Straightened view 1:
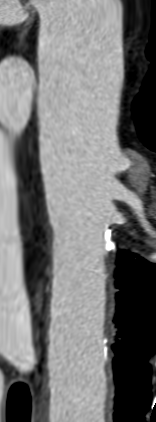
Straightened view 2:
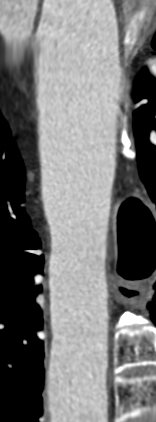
Straightened (curved planar) CT angiogram reformats of the aorta in two planes at right angles.
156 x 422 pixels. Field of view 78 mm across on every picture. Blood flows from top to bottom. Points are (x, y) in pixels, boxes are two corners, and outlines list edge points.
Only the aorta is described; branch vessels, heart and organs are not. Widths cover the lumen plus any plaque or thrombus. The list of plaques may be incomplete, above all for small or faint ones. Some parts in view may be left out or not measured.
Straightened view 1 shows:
Aorta from the ascending part to the descending thoracic part outline (32, 0) (117, 0) (120, 8) (115, 136) (126, 162) (113, 176) (121, 185) (120, 199) (110, 201) (116, 209) (107, 226) (115, 252) (108, 248) (102, 255) (110, 340) (104, 375) (104, 400) (110, 404) (103, 421) (47, 421) (55, 234) (40, 160) (41, 18): mildly dilated in the ascending part, greatest width here about 42 mm. Non-calcified plaque or thrombus: (106, 367); (106, 406). Wall calcification: (105, 349); (109, 246).
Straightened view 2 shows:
Aorta from the ascending part to the descending thoracic part outline (45, 0) (110, 0) (117, 27) (121, 91) (103, 259) (104, 382) (110, 394) (105, 402) (110, 404) (105, 408) (106, 421) (47, 421) (51, 419) (43, 413) (48, 411) (43, 397) (49, 394) (46, 315) (51, 304) (52, 236) (42, 195) (36, 35): mildly dilated in the ascending part, greatest width here about 41 mm. Non-calcified plaque or thrombus: (49, 334); (49, 346).
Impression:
Mild dilatation of the ascending aorta. Atherosclerosis, with calcified plaque and non-calcified plaque or thrombus.